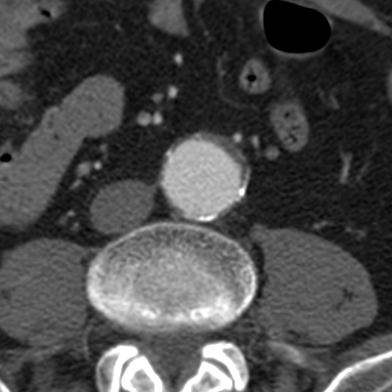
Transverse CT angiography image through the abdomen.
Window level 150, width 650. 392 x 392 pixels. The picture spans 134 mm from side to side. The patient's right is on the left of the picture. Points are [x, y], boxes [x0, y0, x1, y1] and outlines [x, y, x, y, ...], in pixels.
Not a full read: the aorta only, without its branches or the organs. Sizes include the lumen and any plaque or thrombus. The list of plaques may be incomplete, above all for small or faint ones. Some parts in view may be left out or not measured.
Aorta:
Abdominal aorta [162, 140, 245, 221]: mildly dilated, about 28 mm across. Patent lumen: near 280 HU. Calcified plaque: [209, 218], along the posterior wall; [241, 192], along the left posterior wall.
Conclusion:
Mild dilatation of the abdominal aorta. Calcified plaque.